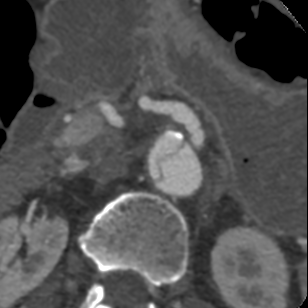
CT angiogram of the aorta, axial slice.
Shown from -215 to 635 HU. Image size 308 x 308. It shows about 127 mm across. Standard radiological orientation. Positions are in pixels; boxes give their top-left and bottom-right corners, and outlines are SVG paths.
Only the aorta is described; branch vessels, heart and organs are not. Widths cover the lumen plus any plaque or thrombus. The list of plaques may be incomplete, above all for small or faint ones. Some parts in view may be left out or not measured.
Aorta:
Aorta x1=149 y1=128 x2=200 y2=195: dissection, with two lumens, measuring 28 by 22 mm. True lumen: (x=165, y=146), on the right anterior side. False lumen: outline M185 144L190 147L199 163L200 182L185 195L165 192L156 185L164 177L160 172L162 164L169 154L179 152Z, along the left posterior wall, about 340 HU.
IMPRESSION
Dissection of the aorta.